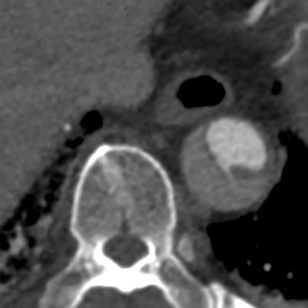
Transverse CT angiography image through the chest.
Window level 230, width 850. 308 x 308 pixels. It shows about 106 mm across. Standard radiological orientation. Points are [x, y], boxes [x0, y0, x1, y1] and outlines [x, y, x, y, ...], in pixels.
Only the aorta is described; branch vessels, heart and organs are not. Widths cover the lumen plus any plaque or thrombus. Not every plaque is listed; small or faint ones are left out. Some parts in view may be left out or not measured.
Aorta:
Descending thoracic aorta [181, 116, 275, 210]: dissected, with a true and a false lumen, measuring 33 by 33 mm. True lumen: outline [222, 116, 239, 118, 241, 122, 247, 120, 261, 134, 267, 161, 257, 173, 231, 166, 233, 179, 214, 175, 215, 169, 210, 167, 214, 158, 208, 146, 200, 143, 198, 134, 201, 128], on the anterior side, about 390 HU. False lumen: [217, 192], on the right posterior side, about 160 HU. Non-calcified wall material: [243, 174], on the left posterior side, near 70 HU.
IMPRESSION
Dissection of the descending thoracic aorta.